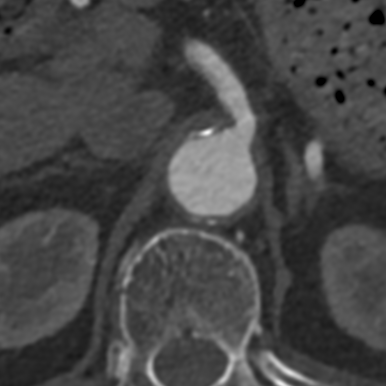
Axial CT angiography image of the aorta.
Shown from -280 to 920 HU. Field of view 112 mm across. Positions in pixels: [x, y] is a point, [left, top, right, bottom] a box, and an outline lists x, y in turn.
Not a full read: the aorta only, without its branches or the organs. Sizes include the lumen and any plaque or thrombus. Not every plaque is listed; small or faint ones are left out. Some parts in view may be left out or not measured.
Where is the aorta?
[168, 127, 254, 215].
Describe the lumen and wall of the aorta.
Lumen: near 450 HU.
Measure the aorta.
About 26 mm across.
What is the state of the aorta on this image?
Single lumen, without aneurysm or stenosis.